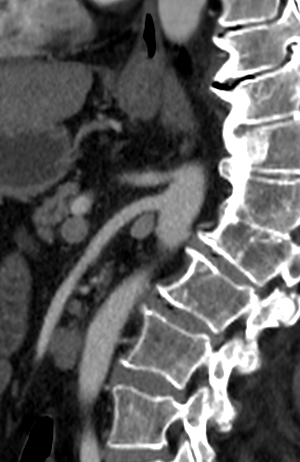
Sagittal CT angiogram reformat of the abdominal aorta.
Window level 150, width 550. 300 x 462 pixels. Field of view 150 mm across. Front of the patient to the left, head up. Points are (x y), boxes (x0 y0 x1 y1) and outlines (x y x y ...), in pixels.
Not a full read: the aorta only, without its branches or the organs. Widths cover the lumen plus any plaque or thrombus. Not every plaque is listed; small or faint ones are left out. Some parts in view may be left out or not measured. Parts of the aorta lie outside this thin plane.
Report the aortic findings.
Descending aorta: outline (160 0 203 0 194 26 184 37 173 37 167 32 160 16)
- finding: no aneurysm, dissection or stenosis
- size: cut off-center by this plane
Abdominal aorta: outline (189 167 200 170 200 202 194 216 186 226 187 235 173 245 168 245 159 235 161 209 156 208 157 203 161 195 167 192 174 182 174 173 179 169)
- finding: single lumen, without aneurysm or stenosis
- size: cut off-center by this plane
Abdominal aorta: outline (138 275 144 275 145 283 127 309 127 315 118 329 109 353 107 368 98 382 96 391 92 394 85 394 82 389 81 367 88 343 90 325 101 313 111 295)
- finding: single lumen, without aneurysm or stenosis
- size: greatest width here about 14 mm